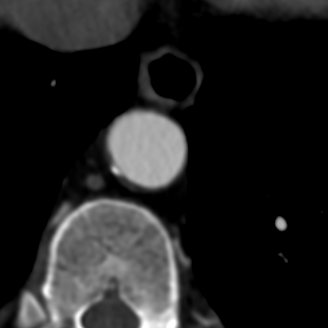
Axial CT angiogram image of the chest.
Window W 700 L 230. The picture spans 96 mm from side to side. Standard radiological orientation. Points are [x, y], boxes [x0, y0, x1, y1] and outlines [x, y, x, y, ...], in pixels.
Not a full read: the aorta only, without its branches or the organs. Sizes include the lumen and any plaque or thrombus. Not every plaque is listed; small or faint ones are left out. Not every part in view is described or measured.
FINDINGS
Descending thoracic aorta [110, 112, 183, 187]: not aneurysmal, dissected or narrowed, diameter about 22 mm.
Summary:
No aneurysm, dissection or stenosis here.